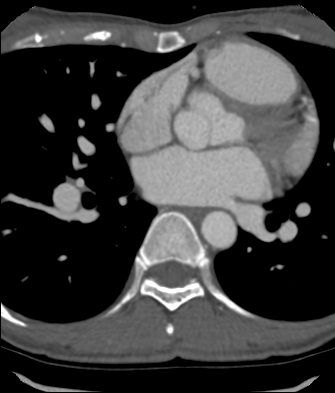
Axial CT angiogram image of the chest.
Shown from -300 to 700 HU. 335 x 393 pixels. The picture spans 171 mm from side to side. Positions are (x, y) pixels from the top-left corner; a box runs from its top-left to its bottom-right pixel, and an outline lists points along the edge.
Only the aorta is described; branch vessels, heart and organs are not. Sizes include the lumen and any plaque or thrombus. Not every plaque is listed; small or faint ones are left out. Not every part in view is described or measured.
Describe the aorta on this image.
Descending thoracic aorta (202, 211)-(235, 247): normal, measuring 19 by 17 mm. Contrast-filled lumen: near 400 HU.